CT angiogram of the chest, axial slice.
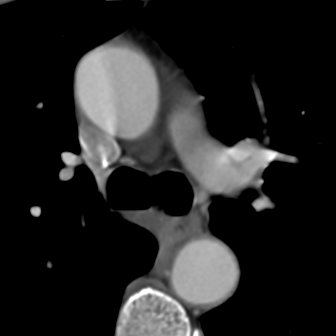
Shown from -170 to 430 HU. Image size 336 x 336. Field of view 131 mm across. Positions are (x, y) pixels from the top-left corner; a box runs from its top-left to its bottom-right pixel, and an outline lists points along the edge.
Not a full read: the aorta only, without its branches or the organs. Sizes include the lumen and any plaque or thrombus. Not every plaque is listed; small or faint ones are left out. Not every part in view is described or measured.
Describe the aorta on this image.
Ascending aorta: (75, 49)-(156, 135)
- finding: not aneurysmal, dissected or narrowed
- size: about 33 mm across
Descending aorta: (173, 241)-(235, 302)
- finding: not aneurysmal, dissected or narrowed
- size: about 24 mm across
- contrast-filled lumen: near 240 HU